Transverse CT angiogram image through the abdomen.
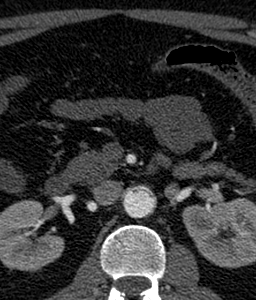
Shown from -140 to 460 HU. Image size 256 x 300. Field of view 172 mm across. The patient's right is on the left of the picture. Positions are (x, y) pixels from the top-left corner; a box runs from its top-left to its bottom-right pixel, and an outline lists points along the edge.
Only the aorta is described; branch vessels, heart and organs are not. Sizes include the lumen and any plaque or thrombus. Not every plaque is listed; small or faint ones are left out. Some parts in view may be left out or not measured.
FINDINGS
Abdominal aorta (124, 186)-(154, 217): dissection, 22 x 21 mm. True lumen: outline (139, 186) (147, 188) (152, 193) (149, 195) (144, 191) (137, 191) (134, 188), along the anterior wall, about 190 HU. False lumen: (133, 205), about 300 HU.
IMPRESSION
Dissection of the abdominal aorta.